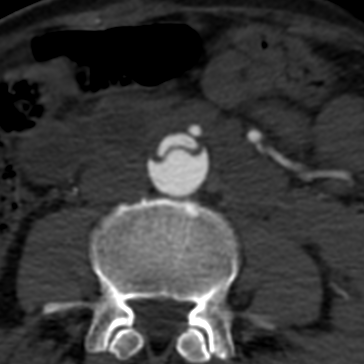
CT angiography of the abdomen, axial slice.
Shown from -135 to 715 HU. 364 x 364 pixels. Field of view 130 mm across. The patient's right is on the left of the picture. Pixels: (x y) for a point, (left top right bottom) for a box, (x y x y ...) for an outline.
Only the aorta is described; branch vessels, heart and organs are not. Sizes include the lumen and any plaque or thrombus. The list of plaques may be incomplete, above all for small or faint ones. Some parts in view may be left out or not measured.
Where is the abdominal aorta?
(149 134 207 195).
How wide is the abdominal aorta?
Diameter about 22 mm.
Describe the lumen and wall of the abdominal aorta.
True lumen: outline (169 134 187 134 197 146 170 147 169 154 161 156 159 146), along the anterior wall. False lumen: outline (177 148 193 157 202 152 207 155 205 177 187 195 164 193 149 176 149 163 163 161), on the posterior side, about 500 HU.
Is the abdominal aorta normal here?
Dissection.